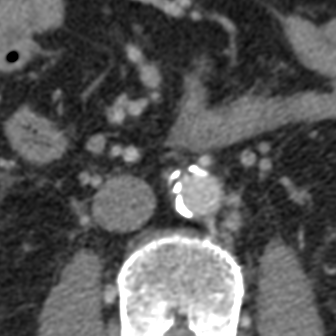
Transverse CT angiogram image through the abdomen.
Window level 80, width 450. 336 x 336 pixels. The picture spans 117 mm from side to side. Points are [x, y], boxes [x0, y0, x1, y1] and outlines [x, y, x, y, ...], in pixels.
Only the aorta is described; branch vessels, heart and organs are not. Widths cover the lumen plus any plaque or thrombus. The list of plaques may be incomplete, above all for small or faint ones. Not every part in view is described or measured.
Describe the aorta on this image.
Abdominal aorta: [171, 166, 220, 217]
- finding: no aneurysm, dissection or stenosis
- size: 19 x 17 mm
- contrast-filled lumen: [202, 194]
- calcified plaque: [175, 174], on the right anterior side; [181, 208], along the right posterior wall; [193, 168], along the anterior wall